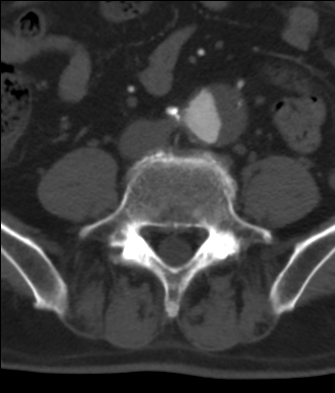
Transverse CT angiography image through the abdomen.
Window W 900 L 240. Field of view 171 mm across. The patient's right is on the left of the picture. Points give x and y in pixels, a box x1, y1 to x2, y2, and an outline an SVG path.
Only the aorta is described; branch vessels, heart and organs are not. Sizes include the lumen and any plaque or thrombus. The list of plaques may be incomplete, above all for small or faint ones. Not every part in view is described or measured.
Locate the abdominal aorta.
x1=169 y1=85 x2=249 y2=144.
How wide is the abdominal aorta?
39 x 30 mm.
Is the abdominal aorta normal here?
Aneurysmal.
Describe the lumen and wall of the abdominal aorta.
Lumen: (x=202, y=118), on the right side, about 340 HU. Non-calcified plaque or thrombus: (x=186, y=105), on the right side; (x=224, y=102), on the left anterior side. Wall calcification: (x=174, y=111), on the right side.